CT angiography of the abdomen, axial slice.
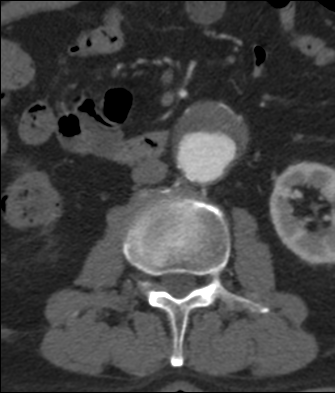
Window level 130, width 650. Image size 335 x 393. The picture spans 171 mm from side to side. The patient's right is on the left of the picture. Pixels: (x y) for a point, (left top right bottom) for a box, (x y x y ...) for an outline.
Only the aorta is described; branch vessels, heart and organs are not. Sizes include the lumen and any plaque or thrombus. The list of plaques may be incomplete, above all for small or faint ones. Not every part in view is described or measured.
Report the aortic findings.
Abdominal aorta (170 101 247 182): aneurysm, measuring 42 by 38 mm. Lumen: outline (197 132 224 135 232 141 235 147 232 158 224 165 220 175 211 180 195 180 186 175 178 163 181 141 186 135), along the posterior wall, near 270 HU. Non-calcified wall material: outline (204 101 218 102 231 114 235 110 244 123 247 133 244 152 227 172 223 169 233 158 236 147 224 134 203 131 186 134 180 141 177 156 173 155 170 135 174 123 184 111 188 114 191 106), on the anterior side.